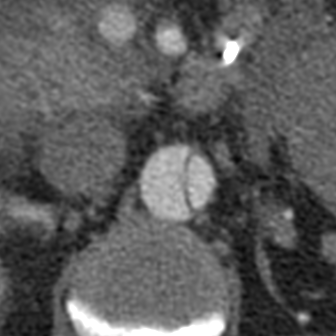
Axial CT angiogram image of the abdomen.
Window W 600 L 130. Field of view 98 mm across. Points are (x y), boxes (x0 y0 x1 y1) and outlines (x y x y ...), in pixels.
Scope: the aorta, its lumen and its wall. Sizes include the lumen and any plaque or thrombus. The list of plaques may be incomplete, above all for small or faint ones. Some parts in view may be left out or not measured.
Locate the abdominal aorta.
Outline (169 146 185 146 209 165 213 176 209 197 185 219 157 216 141 195 141 179 148 160 160 148).
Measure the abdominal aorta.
Diameter about 21 mm.
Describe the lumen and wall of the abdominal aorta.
True lumen: outline (192 155 202 158 213 176 209 197 199 207 191 206 187 183 182 182), on the left side, about 250 HU. False lumen: outline (169 146 188 149 179 190 188 208 185 219 157 216 142 196 141 179 148 160 160 148), on the right side, near 240 HU.
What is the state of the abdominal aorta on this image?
Dissected, with a true and a false lumen.